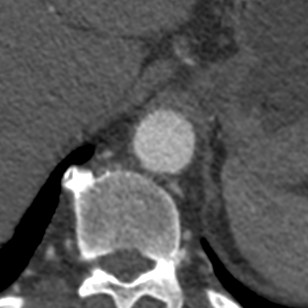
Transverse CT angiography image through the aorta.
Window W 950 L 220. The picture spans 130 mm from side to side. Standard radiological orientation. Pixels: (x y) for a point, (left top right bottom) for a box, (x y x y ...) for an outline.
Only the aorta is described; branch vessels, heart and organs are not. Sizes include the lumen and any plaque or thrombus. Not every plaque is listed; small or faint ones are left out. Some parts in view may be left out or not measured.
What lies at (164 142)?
Lumen of the aorta.
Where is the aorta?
Outline (154 111 181 114 192 127 192 154 177 172 149 170 142 165 134 152 136 127).
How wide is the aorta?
Diameter about 26 mm.
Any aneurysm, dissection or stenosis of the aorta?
Single lumen, without aneurysm or stenosis.
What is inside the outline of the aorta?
Lumen: about 380 HU.